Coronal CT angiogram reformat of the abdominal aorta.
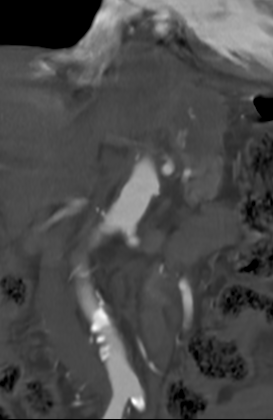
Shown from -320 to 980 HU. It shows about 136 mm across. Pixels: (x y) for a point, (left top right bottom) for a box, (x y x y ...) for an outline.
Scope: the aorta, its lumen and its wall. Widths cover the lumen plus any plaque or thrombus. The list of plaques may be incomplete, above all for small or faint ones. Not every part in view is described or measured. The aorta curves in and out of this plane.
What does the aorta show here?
Abdominal aorta outline (140 162 149 162 157 180 156 194 148 200 149 209 123 231 117 229 103 231 101 229 103 222 98 218 107 215 115 204 117 193 115 191 119 183 127 181 122 173 133 172 133 169 127 168 130 165 138 165): not aneurysmal, dissected or narrowed, up to about 16 mm wide on this picture. Non-calcified wall material: (120 187); (126 175).
Abdominal aorta outline (84 290 88 290 94 300 106 303 103 306 112 323 111 328 122 348 125 362 138 384 111 383 106 360 101 359 99 351 99 345 102 343 97 341 98 333 92 330 91 320 83 303): not aneurysmal, dissected or narrowed, only partly in this plane. Contrast-filled lumen: (89 304); (119 370). Wall calcification: (95 327); (100 339); (104 356).